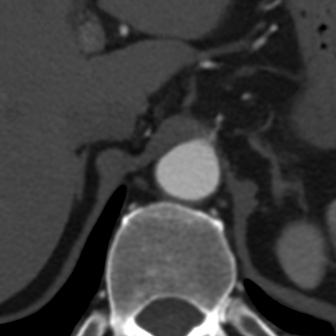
Axial CT angiography image of the aorta.
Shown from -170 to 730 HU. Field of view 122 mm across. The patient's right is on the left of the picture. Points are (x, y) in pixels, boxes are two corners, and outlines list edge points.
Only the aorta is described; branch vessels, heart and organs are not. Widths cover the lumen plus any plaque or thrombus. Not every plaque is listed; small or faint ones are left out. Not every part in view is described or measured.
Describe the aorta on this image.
Aorta (156, 139)-(219, 200): not aneurysmal, dissected or narrowed, about 23 mm across.